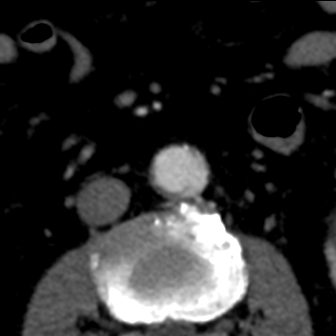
Transverse CT angiogram image through the abdomen.
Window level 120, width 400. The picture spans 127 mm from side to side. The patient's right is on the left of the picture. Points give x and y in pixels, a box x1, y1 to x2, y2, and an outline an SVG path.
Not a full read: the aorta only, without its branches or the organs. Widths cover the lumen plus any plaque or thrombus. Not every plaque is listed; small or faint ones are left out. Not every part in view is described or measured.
Aorta:
Abdominal aorta x1=154 y1=145 x2=208 y2=200: dissection, 22 x 21 mm. True lumen: (x=175, y=170). False lumen: outline M201 162L207 170L206 183L197 196H188Z, along the left posterior wall, about 180 HU. Non-calcified wall material: (x=175, y=196), on the posterior side, about 70 HU.
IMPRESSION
Dissection of the abdominal aorta.